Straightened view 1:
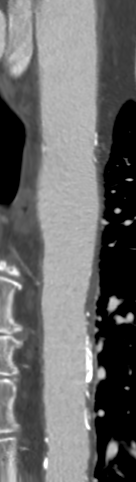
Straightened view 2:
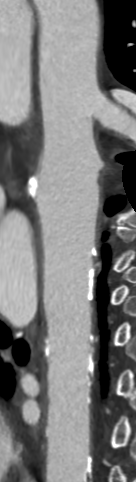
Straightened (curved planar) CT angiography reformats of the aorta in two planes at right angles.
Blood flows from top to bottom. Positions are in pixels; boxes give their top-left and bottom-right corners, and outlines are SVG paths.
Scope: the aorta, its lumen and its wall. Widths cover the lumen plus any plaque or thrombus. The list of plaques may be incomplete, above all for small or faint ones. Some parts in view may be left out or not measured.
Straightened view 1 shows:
Aorta from the ascending part to the descending thoracic part: x1=36 y1=0 x2=99 y2=481
- finding: single lumen, without aneurysm or stenosis
- non-calcified plaque or thrombus: outline M92 312L97 317L94 320L93 335L87 328Z; outline M92 286L98 288L94 310L91 309L88 298Z; (x=94, y=276)
- wall calcification: (x=45, y=463); (x=46, y=439); (x=87, y=393); (x=88, y=426); (x=89, y=377); (x=95, y=142)
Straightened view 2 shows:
Aorta from the ascending part to the descending thoracic part: x1=29 y1=0 x2=100 y2=481
- finding: single lumen, without aneurysm or stenosis
- non-calcified plaque or thrombus: (x=41, y=285); (x=44, y=329)
- wall calcification: (x=89, y=460); (x=91, y=273); (x=91, y=367)
IMPRESSION
No aneurysm, dissection or stenosis here. Atherosclerosis, with calcified and non-calcified wall material.